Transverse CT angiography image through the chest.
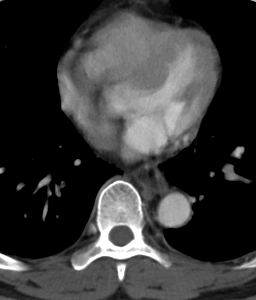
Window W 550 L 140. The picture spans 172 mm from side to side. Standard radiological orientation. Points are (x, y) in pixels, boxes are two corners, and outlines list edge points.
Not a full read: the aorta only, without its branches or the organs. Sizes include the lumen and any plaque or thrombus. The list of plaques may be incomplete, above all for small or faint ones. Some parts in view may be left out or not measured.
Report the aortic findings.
Descending thoracic aorta (158, 193)-(192, 225): no aneurysm, dissection or stenosis, about 23 mm across.